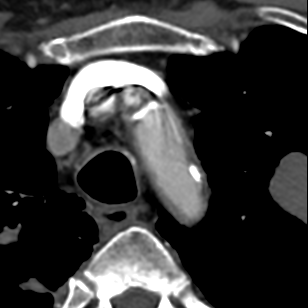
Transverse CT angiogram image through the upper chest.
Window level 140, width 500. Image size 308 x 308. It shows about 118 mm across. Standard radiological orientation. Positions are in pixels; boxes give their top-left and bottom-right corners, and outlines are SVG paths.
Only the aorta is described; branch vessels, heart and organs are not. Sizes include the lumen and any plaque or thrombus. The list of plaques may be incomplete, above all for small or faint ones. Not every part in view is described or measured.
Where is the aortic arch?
Outline M135 107L170 111L182 135L184 152L204 170L207 190L200 199V210L194 217H187L162 192L148 169L131 124V111Z.
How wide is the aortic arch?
Seen along its length, about 17 mm in width.
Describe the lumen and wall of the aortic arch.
Contrast-filled lumen: near 210 HU. Calcified plaque: (x=195, y=174).
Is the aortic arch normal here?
No aneurysm, dissection or stenosis.